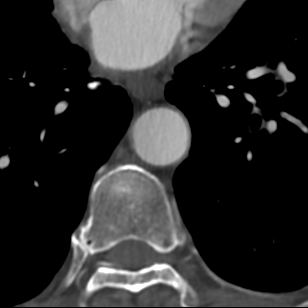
CT angiography of the chest, axial slice.
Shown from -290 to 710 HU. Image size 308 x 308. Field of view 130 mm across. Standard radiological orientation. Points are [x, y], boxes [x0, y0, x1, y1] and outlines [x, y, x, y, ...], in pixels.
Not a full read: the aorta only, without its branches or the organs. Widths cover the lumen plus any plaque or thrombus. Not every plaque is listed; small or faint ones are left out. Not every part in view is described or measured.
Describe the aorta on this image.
Descending thoracic aorta outline [159, 109, 177, 113, 187, 131, 184, 151, 168, 163, 149, 162, 137, 152, 137, 122, 147, 112]: normal, measuring 24 by 22 mm.